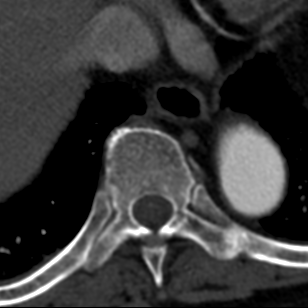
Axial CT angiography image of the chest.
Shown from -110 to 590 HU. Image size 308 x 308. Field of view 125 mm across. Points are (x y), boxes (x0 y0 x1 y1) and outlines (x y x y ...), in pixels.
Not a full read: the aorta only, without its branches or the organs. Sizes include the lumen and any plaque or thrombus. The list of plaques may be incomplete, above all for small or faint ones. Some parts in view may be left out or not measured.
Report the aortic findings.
Descending thoracic aorta: outline (231 116 242 116 264 130 282 154 282 196 265 213 240 213 230 204 217 183 210 163 210 137 215 127)
- finding: not aneurysmal, dissected or narrowed
- size: short axis about 29 mm (oblique cut)
- patent lumen: near 360 HU
- non-calcified wall material: outline (231 116 242 116 256 126 249 127 240 122 235 127 229 127 219 138 218 174 215 175 210 163 210 137 215 127), along the right anterior wall